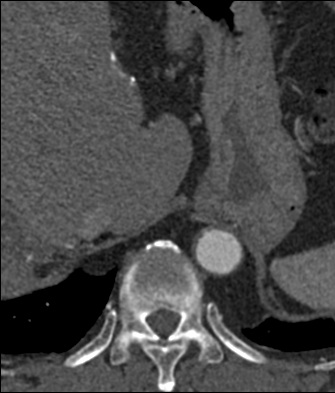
CT angiography of the aorta, axial slice.
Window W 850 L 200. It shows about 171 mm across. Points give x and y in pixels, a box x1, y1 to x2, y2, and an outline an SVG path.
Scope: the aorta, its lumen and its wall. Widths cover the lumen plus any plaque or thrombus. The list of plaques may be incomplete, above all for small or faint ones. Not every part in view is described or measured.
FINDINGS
Aorta outline M211 231L229 233L239 244V261L224 273L205 268L197 257L199 240L206 232Z: not aneurysmal, dissected or narrowed, diameter about 22 mm.
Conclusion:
No aneurysm, dissection or stenosis here.